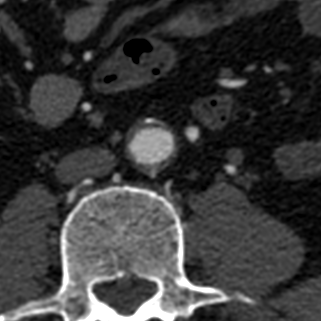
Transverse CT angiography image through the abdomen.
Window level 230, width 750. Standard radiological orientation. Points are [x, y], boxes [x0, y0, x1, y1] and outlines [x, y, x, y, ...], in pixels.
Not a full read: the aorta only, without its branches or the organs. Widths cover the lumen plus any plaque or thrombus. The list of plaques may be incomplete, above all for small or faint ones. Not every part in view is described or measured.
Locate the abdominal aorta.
[127, 118, 174, 168].
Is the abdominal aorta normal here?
No aneurysm, dissection or stenosis.
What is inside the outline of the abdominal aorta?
Patent lumen: outline [144, 129, 159, 129, 172, 137, 172, 149, 165, 158, 153, 163, 136, 160, 131, 148, 132, 141], near 340 HU. Non-calcified wall material: outline [142, 120, 149, 123, 160, 120, 170, 130, 144, 128, 128, 145, 129, 130], on the anterior side; outline [170, 152, 172, 158, 160, 168, 142, 168, 139, 165, 140, 162, 160, 162], along the posterior wall.